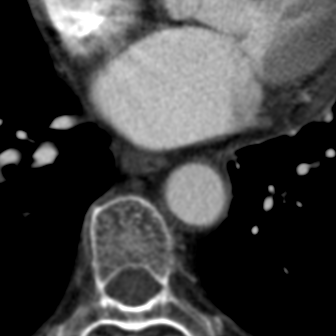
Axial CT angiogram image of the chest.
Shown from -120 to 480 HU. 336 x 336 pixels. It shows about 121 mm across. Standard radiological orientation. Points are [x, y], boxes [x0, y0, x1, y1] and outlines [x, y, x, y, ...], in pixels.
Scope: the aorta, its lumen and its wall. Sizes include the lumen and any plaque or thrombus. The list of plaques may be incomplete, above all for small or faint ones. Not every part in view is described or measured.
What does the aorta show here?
Descending aorta outline [190, 153, 214, 156, 224, 164, 232, 179, 228, 204, 207, 223, 185, 221, 171, 209, 164, 194, 164, 179, 171, 165]: not aneurysmal, dissected or narrowed, 26 x 25 mm. Lumen: outline [191, 165, 208, 168, 221, 185, 223, 203, 207, 223, 185, 221, 169, 205, 169, 183, 178, 171], about 270 HU. Non-calcified plaque or thrombus: outline [190, 153, 206, 153, 224, 164, 232, 180, 232, 194, 228, 202, 224, 200, 218, 175, 202, 165, 184, 165, 168, 183, 164, 181, 171, 165], on the anterior side, about 20 HU.